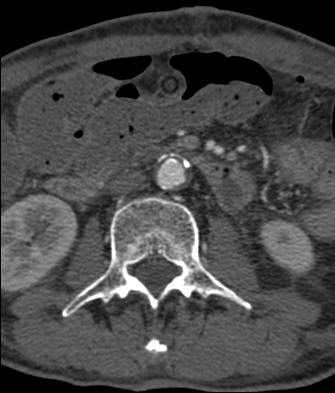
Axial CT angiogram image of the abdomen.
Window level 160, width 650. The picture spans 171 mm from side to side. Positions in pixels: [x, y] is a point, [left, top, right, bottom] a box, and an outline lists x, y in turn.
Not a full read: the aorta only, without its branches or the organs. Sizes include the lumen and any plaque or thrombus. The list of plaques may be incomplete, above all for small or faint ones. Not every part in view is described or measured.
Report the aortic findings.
[{"segment": "abdominal aorta", "location": "[155, 153, 190, 189]", "finding": "not aneurysmal, dissected or narrowed", "size": "19 x 18 mm", "contrast-filled lumen": "outline [177, 162, 181, 162, 182, 168, 185, 170, 185, 181, 168, 189, 168, 184, 157, 182, 156, 173, 161, 164, 173, 165]", "non-calcified wall material": "[188, 174], on the left side", "calcified plaque": "[173, 160], on the anterior side; [186, 164], along the left anterior wall"}]